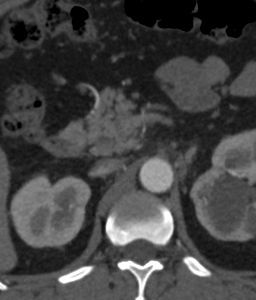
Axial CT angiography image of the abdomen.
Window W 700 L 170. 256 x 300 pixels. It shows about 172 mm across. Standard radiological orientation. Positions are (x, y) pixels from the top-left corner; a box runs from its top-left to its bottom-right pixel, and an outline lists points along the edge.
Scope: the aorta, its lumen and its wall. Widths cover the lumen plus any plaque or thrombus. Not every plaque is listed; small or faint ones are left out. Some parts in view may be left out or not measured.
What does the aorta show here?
Abdominal aorta: (141, 159)-(171, 190)
- finding: unremarkable
- size: about 21 mm across
- patent lumen: about 260 HU